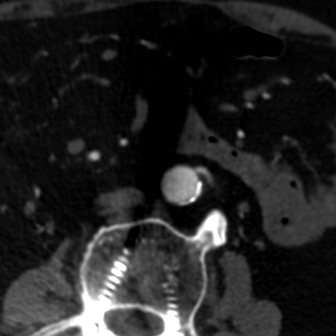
Axial CT angiography image of the abdomen.
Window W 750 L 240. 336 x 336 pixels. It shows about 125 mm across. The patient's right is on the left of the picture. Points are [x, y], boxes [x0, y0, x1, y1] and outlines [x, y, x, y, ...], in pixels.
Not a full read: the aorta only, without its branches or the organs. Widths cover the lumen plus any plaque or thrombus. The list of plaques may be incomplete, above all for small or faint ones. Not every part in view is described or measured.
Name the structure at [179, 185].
Contrast-filled lumen of the abdominal aorta.
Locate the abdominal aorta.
Outline [176, 167, 188, 167, 197, 173, 200, 193, 193, 202, 177, 204, 165, 196, 162, 178].
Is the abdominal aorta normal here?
Single lumen, without aneurysm or stenosis.
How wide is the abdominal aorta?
15 x 14 mm.
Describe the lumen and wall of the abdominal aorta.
Contrast-filled lumen: near 300 HU. Wall calcification: [199, 185], along the left wall.